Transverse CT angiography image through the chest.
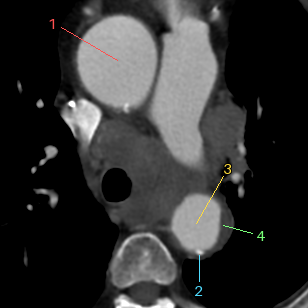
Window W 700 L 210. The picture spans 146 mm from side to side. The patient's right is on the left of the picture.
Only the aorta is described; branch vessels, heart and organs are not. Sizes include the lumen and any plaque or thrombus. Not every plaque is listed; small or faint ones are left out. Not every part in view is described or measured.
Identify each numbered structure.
1. Contrast-filled lumen of the ascending aorta.
2. Calcified plaque in the descending thoracic aorta.
3. Contrast-filled lumen of the descending thoracic aorta.
4. Non-calcified wall material in the descending thoracic aorta.
Borderline calibre of the ascending aorta. Atherosclerosis, with calcified plaque and non-calcified plaque or thrombus.